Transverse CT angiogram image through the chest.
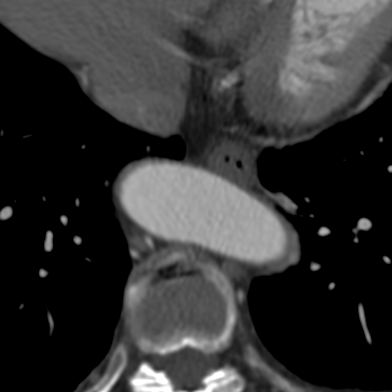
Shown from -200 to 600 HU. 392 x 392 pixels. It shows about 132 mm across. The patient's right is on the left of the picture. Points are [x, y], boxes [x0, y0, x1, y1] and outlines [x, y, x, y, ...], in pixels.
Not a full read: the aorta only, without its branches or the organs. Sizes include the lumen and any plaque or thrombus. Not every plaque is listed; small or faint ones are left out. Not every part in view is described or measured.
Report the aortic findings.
Descending aorta outline [147, 164, 199, 170, 242, 191, 279, 222, 283, 232, 281, 250, 271, 258, 252, 260, 221, 252, 201, 242, 167, 238, 151, 232, 135, 220, 123, 204, 123, 182, 137, 168]: no aneurysm, dissection or stenosis, cut lengthwise, about 24 mm wide.